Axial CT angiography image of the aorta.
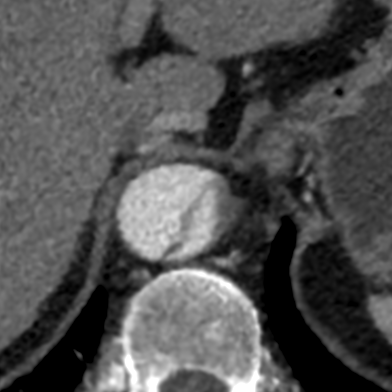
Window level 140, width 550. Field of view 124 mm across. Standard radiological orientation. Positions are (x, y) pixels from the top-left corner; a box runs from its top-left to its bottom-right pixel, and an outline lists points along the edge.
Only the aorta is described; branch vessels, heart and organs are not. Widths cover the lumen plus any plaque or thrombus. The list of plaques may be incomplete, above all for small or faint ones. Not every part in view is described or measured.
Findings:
Aorta (120, 163)-(231, 257): dissected, with a true and a false lumen, measuring 36 by 30 mm. True lumen: outline (198, 183) (202, 184) (202, 191) (181, 211) (182, 201), on the left anterior side; outline (208, 190) (212, 191) (210, 216) (214, 220) (210, 238) (197, 251) (180, 255) (188, 240) (192, 213) (201, 206), on the left posterior side. False lumen: outline (178, 165) (195, 167) (207, 175) (187, 193) (174, 212) (162, 254) (148, 257) (125, 236) (121, 227) (123, 197) (142, 176) (161, 167), on the right side, about 280 HU. Non-calcified plaque or thrombus: outline (213, 176) (225, 184) (229, 193) (231, 221) (225, 236) (209, 251) (201, 253) (215, 223) (213, 191) (205, 188), along the left wall, about 80 HU.
Impression:
Dissection of the aorta.